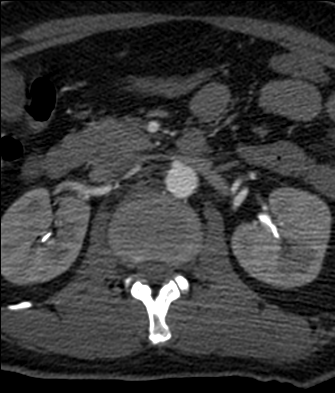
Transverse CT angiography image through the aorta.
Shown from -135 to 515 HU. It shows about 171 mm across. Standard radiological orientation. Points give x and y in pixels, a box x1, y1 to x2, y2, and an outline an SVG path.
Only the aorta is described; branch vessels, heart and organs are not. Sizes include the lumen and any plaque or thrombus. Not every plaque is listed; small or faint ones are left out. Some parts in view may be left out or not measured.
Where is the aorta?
x1=166 y1=164 x2=197 y2=197.
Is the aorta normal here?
No aneurysm, dissection or stenosis.
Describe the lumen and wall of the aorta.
Patent lumen: about 280 HU.
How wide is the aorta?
17 x 16 mm.